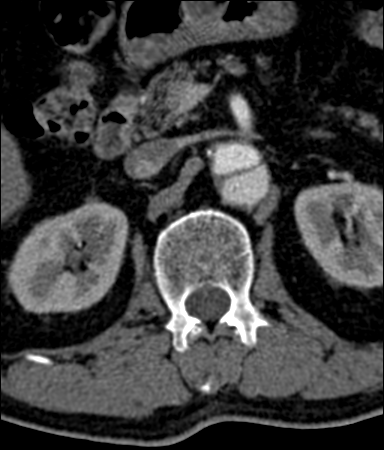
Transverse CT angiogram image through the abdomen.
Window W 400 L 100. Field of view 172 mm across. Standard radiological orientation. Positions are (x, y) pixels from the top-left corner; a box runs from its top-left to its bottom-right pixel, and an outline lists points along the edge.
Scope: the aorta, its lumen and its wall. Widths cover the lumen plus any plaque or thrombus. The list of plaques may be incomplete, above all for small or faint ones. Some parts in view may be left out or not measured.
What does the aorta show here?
Abdominal aorta: (213, 144)-(266, 203)
- finding: dissected, with a true and a false lumen
- size: measuring 29 by 23 mm
- true lumen: outline (231, 144) (251, 147) (257, 153) (257, 164) (236, 168) (227, 173) (216, 173) (215, 153) (220, 146), on the anterior side, near 210 HU
- false lumen: outline (258, 167) (263, 167) (266, 174) (266, 191) (259, 198) (252, 203) (239, 203) (224, 196) (227, 180) (250, 173), along the left posterior wall, near 170 HU
- non-calcified plaque or thrombus: outline (242, 168) (247, 168) (247, 171) (227, 179) (222, 191) (216, 188) (213, 174) (227, 174), on the right side, near 50 HU